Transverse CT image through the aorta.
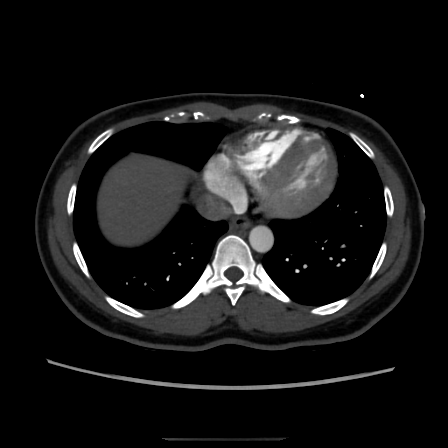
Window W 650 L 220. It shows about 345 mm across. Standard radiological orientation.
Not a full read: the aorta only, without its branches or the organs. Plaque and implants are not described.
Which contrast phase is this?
Contrast-enhanced, arterial phase. The aortic blood measures about 300 HU.
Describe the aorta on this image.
Normal aorta.